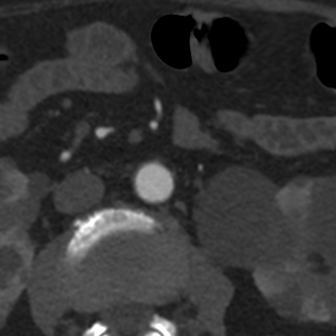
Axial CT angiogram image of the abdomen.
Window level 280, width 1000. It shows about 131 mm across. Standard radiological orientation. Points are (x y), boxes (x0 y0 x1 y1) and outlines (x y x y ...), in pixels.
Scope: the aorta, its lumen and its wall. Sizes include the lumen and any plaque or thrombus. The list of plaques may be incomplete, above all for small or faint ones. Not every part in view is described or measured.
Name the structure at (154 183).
Patent lumen of the abdominal aorta.
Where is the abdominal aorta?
(136 164 172 200).
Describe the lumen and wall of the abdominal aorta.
Patent lumen: about 410 HU.
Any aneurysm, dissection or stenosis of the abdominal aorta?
Not aneurysmal, dissected or narrowed.
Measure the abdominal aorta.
Measuring 15 by 14 mm.